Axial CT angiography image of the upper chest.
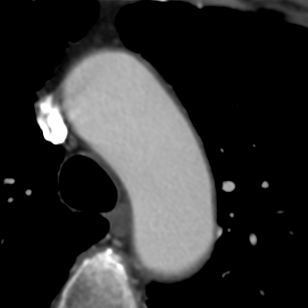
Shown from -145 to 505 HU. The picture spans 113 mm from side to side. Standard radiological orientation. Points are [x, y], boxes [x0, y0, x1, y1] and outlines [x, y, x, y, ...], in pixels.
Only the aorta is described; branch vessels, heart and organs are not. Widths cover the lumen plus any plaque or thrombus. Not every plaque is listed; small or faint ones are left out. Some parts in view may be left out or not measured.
Findings:
Aortic arch outline [106, 52, 130, 55, 153, 76, 193, 134, 208, 173, 211, 240, 206, 251, 179, 272, 158, 272, 141, 260, 134, 237, 132, 200, 123, 180, 115, 168, 77, 132, 64, 108, 64, 85, 68, 76, 88, 57]: not aneurysmal, dissected or narrowed, seen along its length, about 34 mm in width.
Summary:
No aneurysm, dissection or stenosis here.